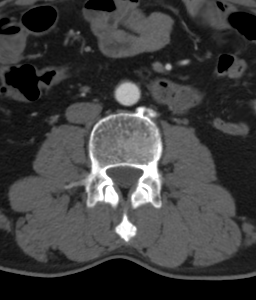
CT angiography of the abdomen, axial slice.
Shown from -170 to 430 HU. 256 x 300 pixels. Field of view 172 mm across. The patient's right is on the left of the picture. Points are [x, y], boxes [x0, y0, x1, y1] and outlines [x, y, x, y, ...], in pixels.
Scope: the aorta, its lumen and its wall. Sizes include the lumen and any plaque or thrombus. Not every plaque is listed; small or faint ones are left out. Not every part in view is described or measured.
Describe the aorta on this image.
Abdominal aorta [116, 83, 138, 104]: single lumen, without aneurysm or stenosis, about 15 mm across.